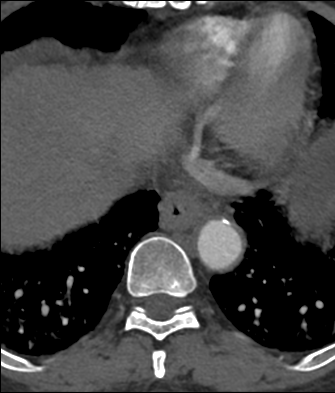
Axial CT angiography image of the aorta.
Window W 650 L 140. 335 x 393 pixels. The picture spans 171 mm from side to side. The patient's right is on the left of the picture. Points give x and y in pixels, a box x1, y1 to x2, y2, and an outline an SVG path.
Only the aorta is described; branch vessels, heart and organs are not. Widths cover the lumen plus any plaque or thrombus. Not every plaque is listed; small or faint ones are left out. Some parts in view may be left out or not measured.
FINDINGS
Aorta outline M220 220H227L239 236L240 250L227 265L213 268L200 255L198 241L200 232L210 221Z: no aneurysm, dissection or stenosis, diameter about 23 mm.
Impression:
No aneurysm, dissection or stenosis here.